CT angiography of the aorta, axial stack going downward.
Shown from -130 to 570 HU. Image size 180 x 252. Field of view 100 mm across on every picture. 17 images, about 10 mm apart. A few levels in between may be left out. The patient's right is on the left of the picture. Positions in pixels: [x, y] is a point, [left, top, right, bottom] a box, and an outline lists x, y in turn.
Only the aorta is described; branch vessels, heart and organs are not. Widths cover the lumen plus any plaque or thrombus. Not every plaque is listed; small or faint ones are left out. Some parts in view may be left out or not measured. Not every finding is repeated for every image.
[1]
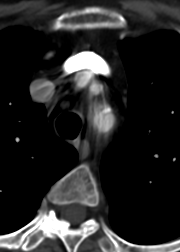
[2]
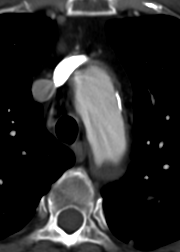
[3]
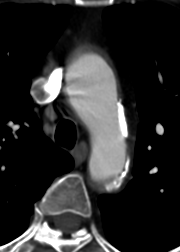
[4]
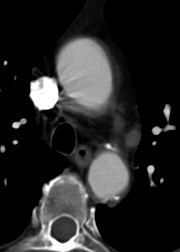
Image 2. Aortic arch [72, 61, 128, 178]: no aneurysm, dissection or stenosis, seen along its length, about 26 mm in width. Lumen: [99, 109]. Non-calcified wall material: [107, 170]; [115, 81]. Calcified plaque: [118, 98].
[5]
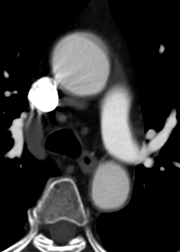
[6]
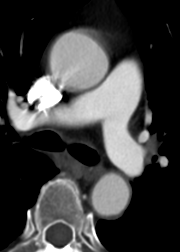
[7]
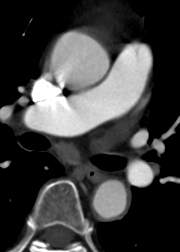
Image 7. Ascending aorta [47, 31, 109, 89]: not aneurysmal, dissected or narrowed, about 33 mm across. Descending thoracic aorta [90, 180, 130, 221]: not aneurysmal, dissected or narrowed, 25 x 22 mm. Lumen: [110, 199]. Non-calcified wall material: [127, 188], on the left side.
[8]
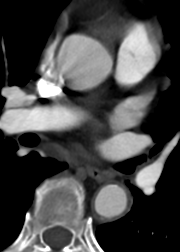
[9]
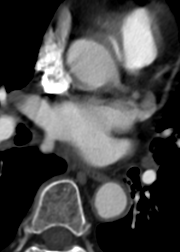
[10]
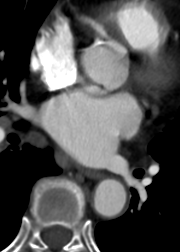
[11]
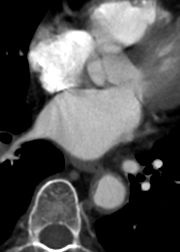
Image 11. Descending thoracic aorta [89, 173, 128, 212]: not aneurysmal, dissected or narrowed, measuring 22 by 21 mm. Lumen: [109, 194].
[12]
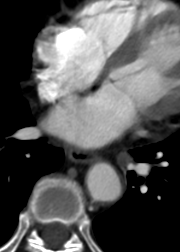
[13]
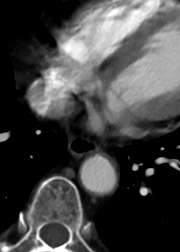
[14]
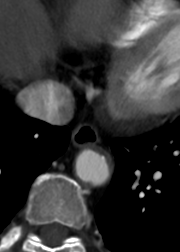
Image 12. Descending thoracic aorta [83, 162, 124, 204]: not aneurysmal, dissected or narrowed, about 23 mm across. Lumen: [103, 183]. Non-calcified wall material: [85, 188], on the right side.
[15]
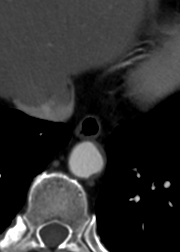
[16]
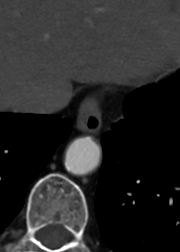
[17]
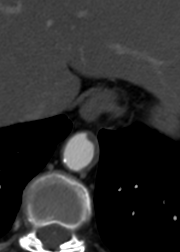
Image 15. Descending thoracic aorta [69, 142, 105, 180]: single lumen, without aneurysm or stenosis, measuring 22 by 21 mm. Non-calcified wall material: [92, 177], on the posterior side; [101, 149], along the left anterior wall.
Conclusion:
No aneurysm, dissection or stenosis on these images. Atherosclerosis, with calcified and non-calcified wall material.